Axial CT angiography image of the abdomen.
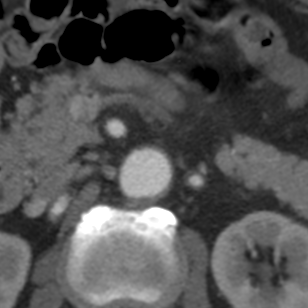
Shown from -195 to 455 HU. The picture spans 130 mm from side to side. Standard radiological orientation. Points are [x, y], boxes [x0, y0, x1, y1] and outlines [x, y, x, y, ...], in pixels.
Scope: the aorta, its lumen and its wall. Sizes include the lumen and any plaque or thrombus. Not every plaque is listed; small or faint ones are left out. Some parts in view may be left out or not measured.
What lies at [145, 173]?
Lumen of the abdominal aorta.
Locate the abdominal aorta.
[119, 149, 173, 204].
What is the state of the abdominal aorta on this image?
Single lumen, without aneurysm or stenosis.
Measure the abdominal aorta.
Diameter about 23 mm.
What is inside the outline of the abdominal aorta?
Lumen: outline [144, 149, 151, 149, 164, 156, 170, 177, 167, 184, 152, 196, 129, 196, 120, 181, 122, 168, 135, 151], near 260 HU. Non-calcified plaque or thrombus: [155, 198], on the left posterior side.